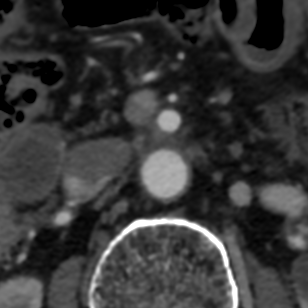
Transverse CT angiography image through the abdomen.
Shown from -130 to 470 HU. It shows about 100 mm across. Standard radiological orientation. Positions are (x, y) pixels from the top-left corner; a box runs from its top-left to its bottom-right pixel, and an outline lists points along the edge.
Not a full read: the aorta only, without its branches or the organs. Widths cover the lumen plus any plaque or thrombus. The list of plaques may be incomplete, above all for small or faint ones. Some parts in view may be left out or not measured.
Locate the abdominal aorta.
Outline (157, 150) (177, 152) (189, 169) (187, 190) (172, 202) (155, 202) (139, 186) (139, 168) (145, 158).
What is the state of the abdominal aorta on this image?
Single lumen, without aneurysm or stenosis.
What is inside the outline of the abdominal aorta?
Contrast-filled lumen: about 270 HU.
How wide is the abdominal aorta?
About 17 mm across.